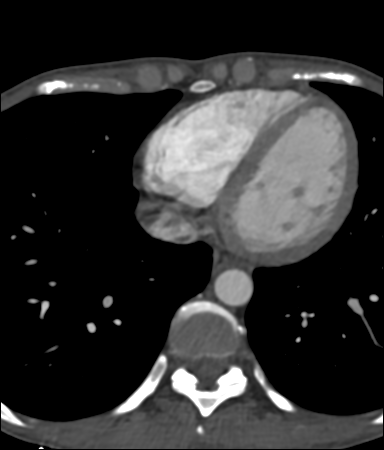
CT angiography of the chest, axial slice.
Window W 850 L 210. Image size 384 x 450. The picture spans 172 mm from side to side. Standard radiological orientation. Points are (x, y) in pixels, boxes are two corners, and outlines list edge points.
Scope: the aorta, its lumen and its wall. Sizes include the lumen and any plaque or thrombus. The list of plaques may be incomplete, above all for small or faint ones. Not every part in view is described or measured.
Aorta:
Descending thoracic aorta (215, 270)-(251, 305): unremarkable, diameter about 16 mm. Contrast-filled lumen: near 320 HU.
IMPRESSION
Normal aorta here.